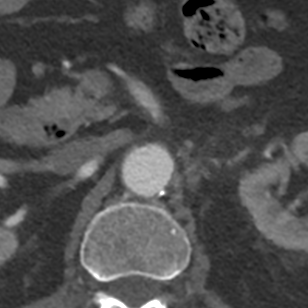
Axial CT angiography image of the aorta.
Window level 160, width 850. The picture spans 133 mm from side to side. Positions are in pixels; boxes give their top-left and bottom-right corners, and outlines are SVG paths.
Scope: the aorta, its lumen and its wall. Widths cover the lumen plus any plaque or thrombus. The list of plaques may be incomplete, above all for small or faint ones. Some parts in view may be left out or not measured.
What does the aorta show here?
Aorta outline M149 145L159 146L172 160L169 180L161 195L138 193L124 181V163L127 157L133 151Z: not aneurysmal, dissected or narrowed, 22 x 21 mm. Wall calcification: (x=162, y=192), on the left posterior side.